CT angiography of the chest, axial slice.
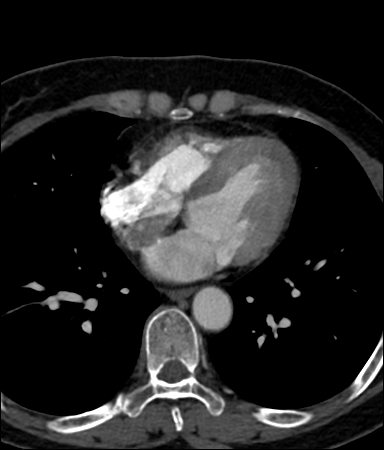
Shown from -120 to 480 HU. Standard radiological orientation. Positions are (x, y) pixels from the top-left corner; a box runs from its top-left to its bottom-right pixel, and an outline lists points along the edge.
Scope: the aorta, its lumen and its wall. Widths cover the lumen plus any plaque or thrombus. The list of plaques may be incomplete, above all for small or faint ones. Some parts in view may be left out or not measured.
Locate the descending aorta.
(194, 287)-(230, 329).
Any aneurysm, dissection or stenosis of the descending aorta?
Not aneurysmal, dissected or narrowed.
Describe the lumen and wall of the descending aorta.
Lumen: about 250 HU.